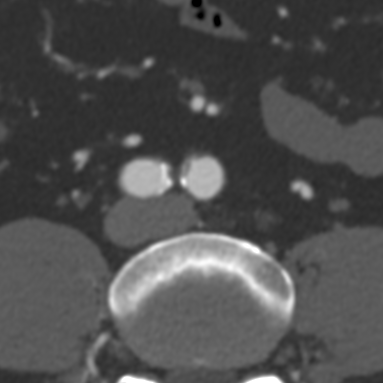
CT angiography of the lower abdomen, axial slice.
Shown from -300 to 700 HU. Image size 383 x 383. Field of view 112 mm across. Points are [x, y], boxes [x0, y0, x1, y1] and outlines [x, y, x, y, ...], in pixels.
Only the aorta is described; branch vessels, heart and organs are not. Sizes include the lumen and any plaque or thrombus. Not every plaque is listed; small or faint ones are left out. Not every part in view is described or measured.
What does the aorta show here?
Right iliac artery: outline [147, 155, 165, 158, 170, 163, 170, 175, 149, 196, 133, 196, 121, 187, 121, 174, 132, 160]
- finding: no aneurysm, dissection or stenosis
- size: about 11 mm wide, cut at a slant
- lumen: near 400 HU
Left iliac artery: outline [191, 155, 208, 155, 221, 165, 223, 184, 209, 198, 197, 198, 176, 177, 176, 167]
- finding: not aneurysmal, dissected or narrowed
- size: about 12 mm wide, cut at a slant